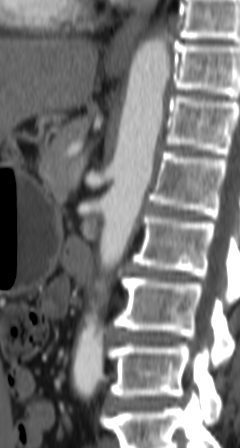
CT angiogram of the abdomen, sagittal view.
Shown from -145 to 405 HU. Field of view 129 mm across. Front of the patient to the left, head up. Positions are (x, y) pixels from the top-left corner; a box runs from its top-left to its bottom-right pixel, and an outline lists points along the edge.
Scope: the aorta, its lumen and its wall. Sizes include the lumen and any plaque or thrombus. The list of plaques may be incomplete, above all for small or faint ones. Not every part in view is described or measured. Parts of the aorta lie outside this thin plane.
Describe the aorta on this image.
Aorta from the diaphragm to the abdominal part outline (150, 31) (171, 31) (175, 38) (168, 43) (173, 69) (154, 183) (102, 298) (105, 354) (99, 391) (81, 396) (69, 382) (69, 360) (79, 319) (94, 294) (103, 233) (100, 198) (113, 182) (106, 169) (114, 159) (123, 75) (130, 54): not aneurysmal, dissected or narrowed, up to about 24 mm wide on this picture. Lumen: (88, 364); (138, 130). Non-calcified plaque or thrombus: outline (98, 258) (104, 265) (112, 266) (101, 305) (104, 325) (98, 330) (94, 321) (97, 317) (89, 317) (74, 349) (79, 319) (94, 294) (93, 281); outline (126, 73) (129, 74) (128, 85) (123, 106) (120, 108) (121, 87) (124, 85) (123, 76); outline (151, 31) (170, 31) (172, 39) (168, 43) (169, 48) (161, 39) (150, 39).